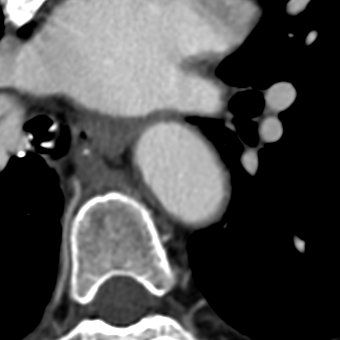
Axial CT angiography image of the chest.
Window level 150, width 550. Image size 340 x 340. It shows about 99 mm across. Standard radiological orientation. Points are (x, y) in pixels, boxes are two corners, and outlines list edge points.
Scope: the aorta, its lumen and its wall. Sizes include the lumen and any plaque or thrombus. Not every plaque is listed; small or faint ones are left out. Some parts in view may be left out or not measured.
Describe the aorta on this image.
[{"segment": "descending aorta", "location": "(136, 122)-(223, 220)", "finding": "single lumen, without aneurysm or stenosis", "size": "about 21 mm wide, cut at a slant"}]